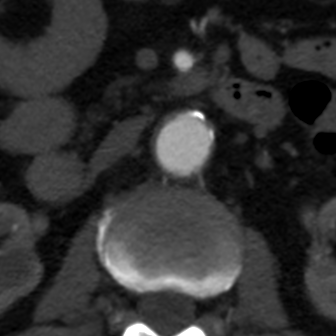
Axial CT angiography image of the abdomen.
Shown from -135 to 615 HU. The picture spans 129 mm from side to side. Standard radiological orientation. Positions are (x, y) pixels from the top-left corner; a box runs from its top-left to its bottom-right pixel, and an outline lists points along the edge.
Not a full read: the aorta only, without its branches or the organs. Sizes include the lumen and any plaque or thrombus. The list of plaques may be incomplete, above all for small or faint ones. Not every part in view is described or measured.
FINDINGS
Abdominal aorta (158, 110)-(214, 173): single lumen, without aneurysm or stenosis, short axis about 20 mm (oblique cut). Lumen: near 350 HU. Wall calcification: (199, 115), along the left anterior wall.
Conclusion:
No aneurysm, dissection or stenosis here. Calcified plaque.